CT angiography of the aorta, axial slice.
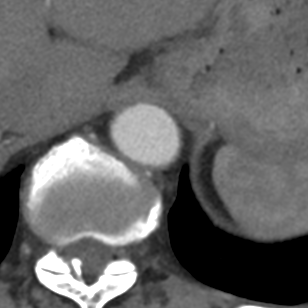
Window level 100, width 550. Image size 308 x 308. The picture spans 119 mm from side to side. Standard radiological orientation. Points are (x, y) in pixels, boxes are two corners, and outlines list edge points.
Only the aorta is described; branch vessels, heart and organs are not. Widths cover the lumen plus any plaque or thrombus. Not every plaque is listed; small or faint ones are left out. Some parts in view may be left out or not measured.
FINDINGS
Aorta (114, 105)-(177, 161): no aneurysm, dissection or stenosis, measuring 25 by 21 mm.
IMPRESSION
No aneurysm, dissection or stenosis here.